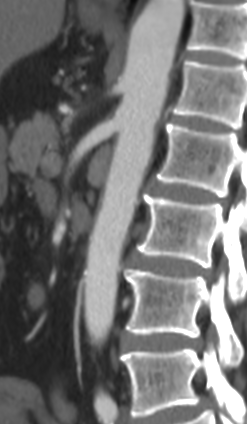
Sagittal CT angiogram reformat of the abdominal aorta.
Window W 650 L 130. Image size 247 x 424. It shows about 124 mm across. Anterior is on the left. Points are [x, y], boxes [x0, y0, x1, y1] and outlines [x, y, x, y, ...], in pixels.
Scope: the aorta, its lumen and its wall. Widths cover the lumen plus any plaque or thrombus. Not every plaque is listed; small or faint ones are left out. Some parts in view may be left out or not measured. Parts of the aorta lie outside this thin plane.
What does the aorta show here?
Aorta from the descending thoracic part to the abdominal part outline [141, 0, 182, 0, 180, 33, 168, 72, 166, 99, 154, 123, 146, 176, 121, 247, 114, 313, 103, 337, 94, 337, 84, 321, 81, 278, 88, 266, 100, 190, 114, 158, 111, 120, 123, 98, 118, 85, 127, 63, 131, 22]: not aneurysmal, dissected or narrowed, greatest width here about 24 mm. Non-calcified wall material: [102, 192]; outline [141, 0, 150, 1, 136, 17, 136, 6].